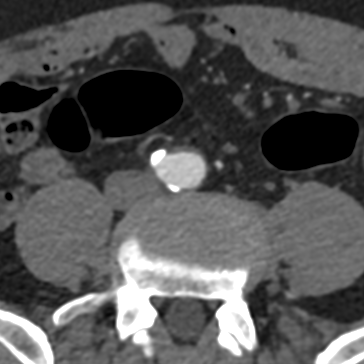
Axial CT angiography image of the abdomen.
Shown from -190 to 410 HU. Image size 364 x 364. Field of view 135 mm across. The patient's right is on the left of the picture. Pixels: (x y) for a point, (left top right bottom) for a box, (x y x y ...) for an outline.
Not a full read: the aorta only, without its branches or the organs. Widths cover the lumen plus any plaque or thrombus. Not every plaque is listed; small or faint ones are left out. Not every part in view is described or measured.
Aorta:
Abdominal aorta (152 146 203 194): single lumen, without aneurysm or stenosis, 19 x 18 mm. Patent lumen: (184 170), near 260 HU. Non-calcified wall material: (170 150), along the anterior wall, about 40 HU. Wall calcification: (157 155), on the right side; (174 188), along the posterior wall.
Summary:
No aneurysm, dissection or stenosis here. Atherosclerosis, with calcified and non-calcified wall material.